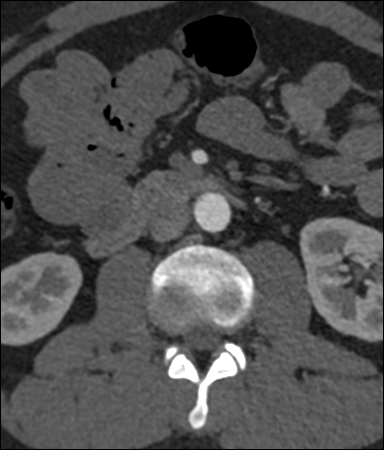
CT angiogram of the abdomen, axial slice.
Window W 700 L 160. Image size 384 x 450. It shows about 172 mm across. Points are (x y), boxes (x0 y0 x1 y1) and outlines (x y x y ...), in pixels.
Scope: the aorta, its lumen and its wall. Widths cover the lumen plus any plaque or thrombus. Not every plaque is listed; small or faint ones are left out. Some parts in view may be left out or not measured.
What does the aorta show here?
Abdominal aorta: (195 194 228 230)
- finding: no aneurysm, dissection or stenosis
- size: measuring 17 by 15 mm